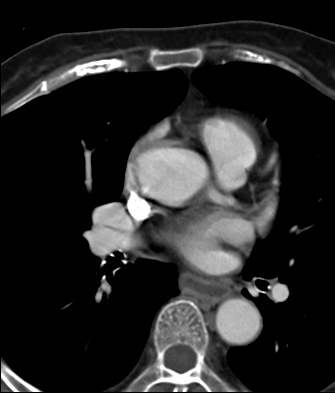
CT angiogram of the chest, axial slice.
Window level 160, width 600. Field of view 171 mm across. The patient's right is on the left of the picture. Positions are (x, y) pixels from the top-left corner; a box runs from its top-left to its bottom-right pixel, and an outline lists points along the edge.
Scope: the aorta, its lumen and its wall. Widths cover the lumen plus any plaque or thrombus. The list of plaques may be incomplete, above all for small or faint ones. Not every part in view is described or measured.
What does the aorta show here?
Proximal ascending aorta (140, 140)-(206, 203): not aneurysmal, dissected or narrowed, about 32 mm across. Lumen: about 290 HU.
Descending thoracic aorta (217, 300)-(258, 342): not aneurysmal, dissected or narrowed, 22 x 22 mm.